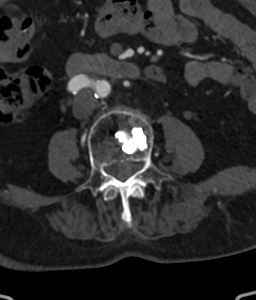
Transverse CT angiogram image through the lower abdomen.
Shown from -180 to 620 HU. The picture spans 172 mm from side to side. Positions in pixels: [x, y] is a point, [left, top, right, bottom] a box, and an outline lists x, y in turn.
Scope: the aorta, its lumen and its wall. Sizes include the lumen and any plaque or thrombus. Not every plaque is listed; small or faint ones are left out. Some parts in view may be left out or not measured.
Findings:
Right iliac artery [69, 75, 87, 91]: single lumen, without aneurysm or stenosis, about 8 mm wide, cut at a slant. Patent lumen: about 340 HU.
Left iliac artery [94, 81, 109, 97]: no aneurysm, dissection or stenosis, about 11 mm wide, cut at a slant. Patent lumen: [103, 88], near 350 HU. Calcified plaque: [96, 96], on the right posterior side.
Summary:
No aneurysm, dissection or stenosis here. Atherosclerosis, with aortic wall calcification.